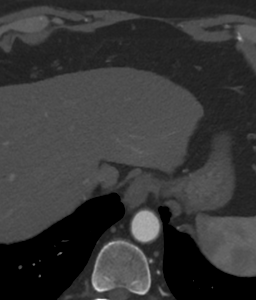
CT angiogram of the aorta, axial slice.
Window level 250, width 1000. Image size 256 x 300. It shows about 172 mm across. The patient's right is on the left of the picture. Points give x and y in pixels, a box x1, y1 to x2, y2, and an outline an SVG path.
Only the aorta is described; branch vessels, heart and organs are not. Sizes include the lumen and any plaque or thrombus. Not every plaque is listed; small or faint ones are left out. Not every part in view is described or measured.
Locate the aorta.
Outline M142 211L151 213L156 218L158 224L156 234L148 240L138 239L132 231L133 220L135 216Z.
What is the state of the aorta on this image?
Single lumen, without aneurysm or stenosis.
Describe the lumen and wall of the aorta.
Contrast-filled lumen: about 400 HU.
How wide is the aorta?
20 x 18 mm.